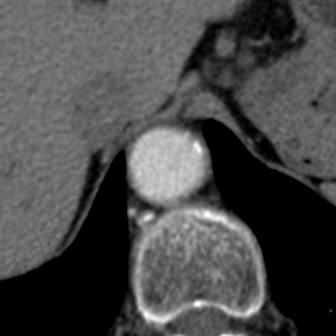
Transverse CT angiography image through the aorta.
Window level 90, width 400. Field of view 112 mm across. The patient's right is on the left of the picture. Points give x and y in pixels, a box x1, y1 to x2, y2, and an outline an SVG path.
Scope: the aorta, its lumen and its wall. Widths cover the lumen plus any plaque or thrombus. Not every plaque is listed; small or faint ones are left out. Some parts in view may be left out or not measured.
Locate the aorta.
x1=123 y1=123 x2=209 y2=209.
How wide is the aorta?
29 x 29 mm.
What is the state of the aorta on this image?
Single lumen, without aneurysm or stenosis.
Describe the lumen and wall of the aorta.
Contrast-filled lumen: (x=166, y=164). Non-calcified plaque or thrombus: (x=177, y=128), on the anterior side; (x=182, y=199), on the posterior side.